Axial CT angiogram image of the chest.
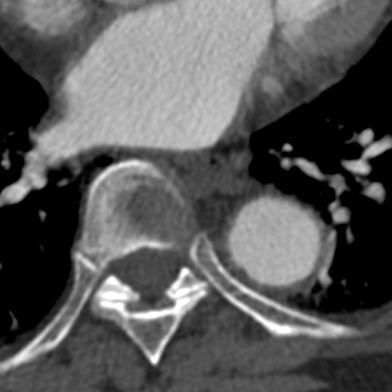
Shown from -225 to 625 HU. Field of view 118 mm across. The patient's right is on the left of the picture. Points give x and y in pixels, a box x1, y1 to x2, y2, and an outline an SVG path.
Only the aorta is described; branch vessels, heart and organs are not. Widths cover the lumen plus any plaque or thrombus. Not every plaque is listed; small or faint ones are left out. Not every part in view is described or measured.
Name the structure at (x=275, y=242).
Contrast-filled lumen of the descending aorta.
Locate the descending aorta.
Outline M262 191L280 193L323 227V263L313 277L292 290H262L254 286L231 268L222 254L224 227L235 205Z.
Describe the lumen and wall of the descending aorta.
Contrast-filled lumen: near 340 HU.
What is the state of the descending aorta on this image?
No aneurysm, dissection or stenosis.
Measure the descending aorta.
About 30 mm across.